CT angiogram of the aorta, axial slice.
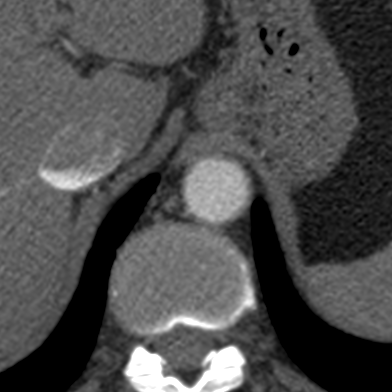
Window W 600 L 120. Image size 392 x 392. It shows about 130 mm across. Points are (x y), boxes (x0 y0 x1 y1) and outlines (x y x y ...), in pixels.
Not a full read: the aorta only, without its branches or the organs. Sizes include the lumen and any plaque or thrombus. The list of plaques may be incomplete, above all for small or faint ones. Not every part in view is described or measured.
Findings:
Aorta (186 160 246 220): unremarkable, measuring 21 by 20 mm. Contrast-filled lumen: near 220 HU.
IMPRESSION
Normal aorta here.